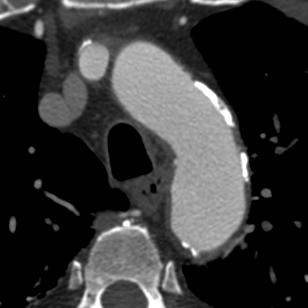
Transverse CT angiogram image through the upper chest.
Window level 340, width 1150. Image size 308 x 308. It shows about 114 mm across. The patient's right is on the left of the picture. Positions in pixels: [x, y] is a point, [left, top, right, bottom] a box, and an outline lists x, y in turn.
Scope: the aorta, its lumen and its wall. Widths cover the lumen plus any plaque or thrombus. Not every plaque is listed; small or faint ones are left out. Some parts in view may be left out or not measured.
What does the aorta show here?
[{"segment": "aortic arch", "location": "outline [85, 42, 112, 53, 132, 42, 149, 42, 187, 73, 205, 78, 231, 110, 233, 139, 249, 159, 251, 184, 244, 195, 242, 219, 211, 255, 192, 259, 172, 241, 167, 224, 172, 148, 125, 108, 107, 79, 89, 79, 81, 73, 79, 48]", "finding": "no aneurysm, dissection or stenosis", "size": "cut lengthwise, about 29 mm wide", "wall calcification": "[194, 253]; [210, 94]; [245, 173]"}]